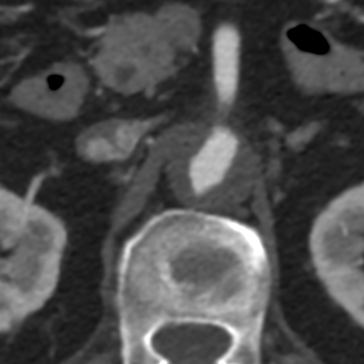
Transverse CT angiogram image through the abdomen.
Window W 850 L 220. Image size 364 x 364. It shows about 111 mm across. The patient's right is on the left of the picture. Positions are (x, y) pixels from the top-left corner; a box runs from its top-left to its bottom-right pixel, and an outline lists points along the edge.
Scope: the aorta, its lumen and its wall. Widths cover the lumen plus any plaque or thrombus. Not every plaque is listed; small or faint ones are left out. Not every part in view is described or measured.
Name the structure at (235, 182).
Wall thickening in the abdominal aorta.
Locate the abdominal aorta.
(168, 126)-(253, 211).
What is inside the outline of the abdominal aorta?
Patent lumen: outline (215, 129) (228, 131) (237, 145) (222, 180) (203, 192) (195, 192) (190, 164), 30% of the cross-section, near 410 HU. Wall thickening: (235, 182), nearly circumferential.
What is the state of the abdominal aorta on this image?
Non-enhancing thickening of the wall that narrows the lumen.
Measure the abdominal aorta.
Measuring 26 by 26 mm.